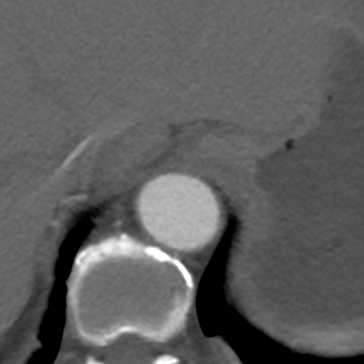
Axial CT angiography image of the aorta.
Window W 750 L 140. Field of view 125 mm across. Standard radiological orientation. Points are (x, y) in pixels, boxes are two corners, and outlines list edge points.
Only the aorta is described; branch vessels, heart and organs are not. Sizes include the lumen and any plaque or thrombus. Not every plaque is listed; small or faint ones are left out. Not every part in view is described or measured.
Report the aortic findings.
Aorta: outline (167, 174) (195, 178) (213, 196) (217, 206) (217, 227) (201, 245) (171, 247) (159, 241) (144, 226) (140, 210) (142, 192) (150, 182)
- finding: not aneurysmal, dissected or narrowed
- size: 28 x 24 mm